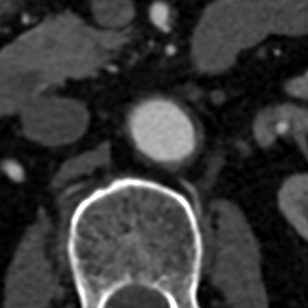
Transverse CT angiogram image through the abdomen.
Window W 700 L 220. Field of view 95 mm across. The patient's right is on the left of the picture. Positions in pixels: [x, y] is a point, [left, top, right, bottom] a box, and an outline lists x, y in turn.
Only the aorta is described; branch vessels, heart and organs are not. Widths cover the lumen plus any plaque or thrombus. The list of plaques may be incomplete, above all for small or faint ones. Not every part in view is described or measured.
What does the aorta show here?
Abdominal aorta: [131, 98, 204, 164]
- finding: no aneurysm, dissection or stenosis
- size: 24 x 20 mm
- lumen: about 340 HU
- non-calcified wall material: outline [179, 102, 193, 111, 204, 129, 204, 142, 197, 151, 192, 122, 177, 105], on the left side